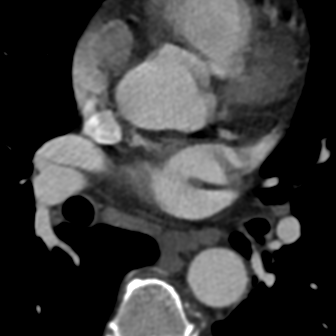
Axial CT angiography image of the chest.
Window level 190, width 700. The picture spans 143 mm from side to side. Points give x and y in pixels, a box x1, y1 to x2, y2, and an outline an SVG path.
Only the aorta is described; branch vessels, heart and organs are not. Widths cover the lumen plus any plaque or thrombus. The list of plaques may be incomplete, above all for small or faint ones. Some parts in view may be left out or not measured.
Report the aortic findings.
Proximal ascending aorta: x1=117 y1=45 x2=206 y2=130
- finding: borderline calibre; not dissected or narrowed
- size: about 36 mm across
- contrast-filled lumen: near 280 HU
Descending aorta: x1=188 y1=249 x2=245 y2=305
- finding: normal
- size: measuring 24 by 24 mm